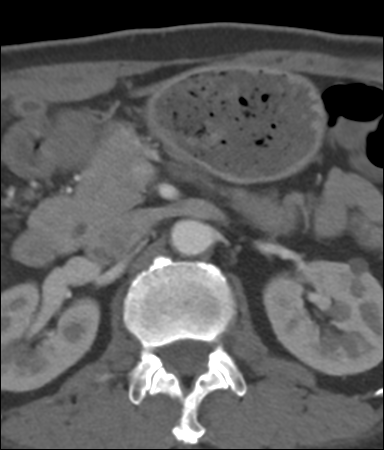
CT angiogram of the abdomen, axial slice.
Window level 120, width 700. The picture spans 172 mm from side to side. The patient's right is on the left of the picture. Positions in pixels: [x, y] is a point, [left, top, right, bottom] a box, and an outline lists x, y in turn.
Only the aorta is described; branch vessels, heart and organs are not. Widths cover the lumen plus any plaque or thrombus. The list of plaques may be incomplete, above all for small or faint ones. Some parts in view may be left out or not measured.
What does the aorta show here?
Abdominal aorta [173, 221, 207, 254]: not aneurysmal, dissected or narrowed, diameter about 16 mm.